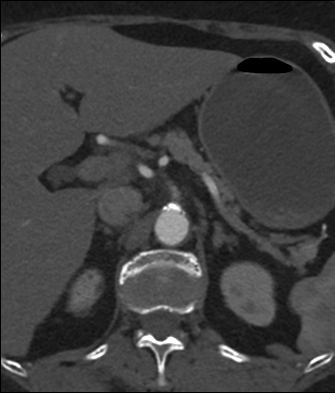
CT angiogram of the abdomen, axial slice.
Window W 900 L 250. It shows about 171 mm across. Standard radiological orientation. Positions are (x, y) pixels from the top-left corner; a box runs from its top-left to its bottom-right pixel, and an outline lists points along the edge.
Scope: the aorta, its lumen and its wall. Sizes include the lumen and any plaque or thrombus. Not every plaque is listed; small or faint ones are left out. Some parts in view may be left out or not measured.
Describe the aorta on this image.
[{"segment": "abdominal aorta", "location": "(156, 210)-(186, 243)", "finding": "no aneurysm, dissection or stenosis", "size": "diameter about 17 mm", "contrast-filled lumen": "about 370 HU"}]